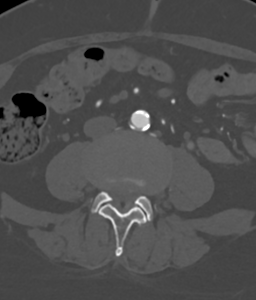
Transverse CT angiogram image through the abdomen.
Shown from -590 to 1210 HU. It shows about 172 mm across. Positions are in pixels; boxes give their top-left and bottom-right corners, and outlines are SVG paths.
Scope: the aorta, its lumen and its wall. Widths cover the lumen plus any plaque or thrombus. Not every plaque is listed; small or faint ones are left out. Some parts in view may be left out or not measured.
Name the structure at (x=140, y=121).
Patent lumen of the abdominal aorta.
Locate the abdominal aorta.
x1=130 y1=109 x2=149 y2=130.
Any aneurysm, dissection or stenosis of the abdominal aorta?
Single lumen, without aneurysm or stenosis.
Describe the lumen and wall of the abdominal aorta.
Patent lumen: (x=140, y=121), near 740 HU. Calcified plaque: (x=139, y=112), on the anterior side; (x=146, y=127), on the left posterior side.
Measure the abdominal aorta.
Measuring 15 by 13 mm.